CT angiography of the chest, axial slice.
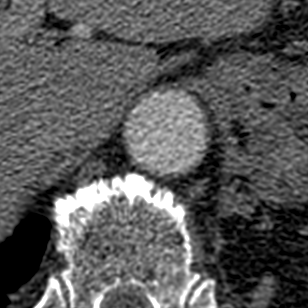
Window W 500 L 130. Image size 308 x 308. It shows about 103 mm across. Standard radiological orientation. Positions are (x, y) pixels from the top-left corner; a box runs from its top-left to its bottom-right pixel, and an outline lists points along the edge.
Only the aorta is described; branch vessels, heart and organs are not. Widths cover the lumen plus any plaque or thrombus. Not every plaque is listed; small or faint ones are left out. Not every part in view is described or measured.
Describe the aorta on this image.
Descending aorta: (125, 90)-(206, 173)
- finding: no aneurysm, dissection or stenosis
- size: diameter about 28 mm